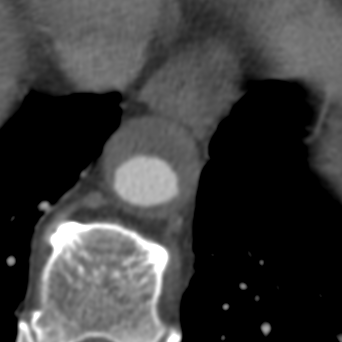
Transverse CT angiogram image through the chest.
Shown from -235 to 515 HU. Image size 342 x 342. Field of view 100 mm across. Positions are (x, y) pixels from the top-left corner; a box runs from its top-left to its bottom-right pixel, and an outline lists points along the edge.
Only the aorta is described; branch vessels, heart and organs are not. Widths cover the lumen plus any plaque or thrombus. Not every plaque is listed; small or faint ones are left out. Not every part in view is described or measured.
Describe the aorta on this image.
Descending thoracic aorta (100, 116)-(198, 216): non-enhancing wall thickening beside a narrowed lumen, measuring 29 by 28 mm. Lumen: (145, 181), on the posterior side, 30% of the cross-section, about 300 HU. Wall thickening: (151, 138), around most of the circumference.